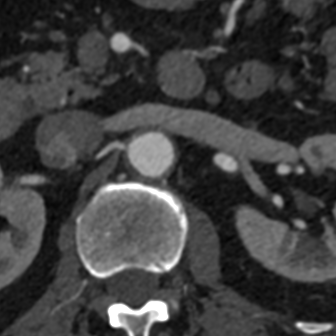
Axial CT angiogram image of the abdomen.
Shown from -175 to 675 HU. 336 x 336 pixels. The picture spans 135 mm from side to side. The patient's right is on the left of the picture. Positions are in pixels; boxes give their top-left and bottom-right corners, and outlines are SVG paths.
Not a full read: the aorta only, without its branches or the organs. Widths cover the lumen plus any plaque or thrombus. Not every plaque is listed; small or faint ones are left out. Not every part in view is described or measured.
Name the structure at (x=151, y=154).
Lumen of the abdominal aorta.
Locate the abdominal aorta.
Outline M146 132H161L172 145V162L157 177L143 175L127 156L129 143Z.
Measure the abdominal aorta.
Diameter about 18 mm.
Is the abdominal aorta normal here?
Not aneurysmal, dissected or narrowed.
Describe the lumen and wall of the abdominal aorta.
Lumen: about 370 HU.